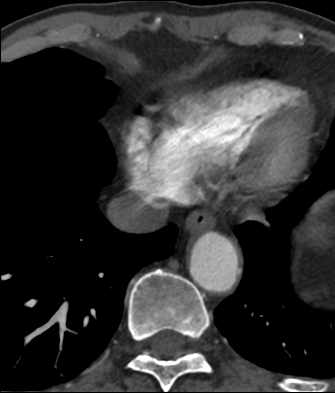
Axial CT angiography image of the aorta.
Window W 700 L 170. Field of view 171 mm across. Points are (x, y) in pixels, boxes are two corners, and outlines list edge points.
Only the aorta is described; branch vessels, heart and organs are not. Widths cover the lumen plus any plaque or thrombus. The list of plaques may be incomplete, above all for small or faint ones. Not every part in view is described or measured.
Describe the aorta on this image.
Aorta (186, 232)-(241, 291): not aneurysmal, dissected or narrowed, about 30 mm across. Non-calcified plaque or thrombus: outline (197, 234) (199, 235) (198, 239) (187, 259) (187, 245), on the right anterior side, near 20 HU.